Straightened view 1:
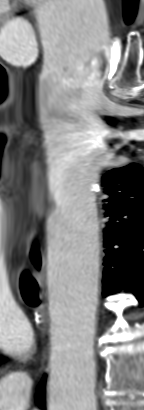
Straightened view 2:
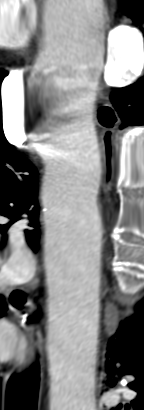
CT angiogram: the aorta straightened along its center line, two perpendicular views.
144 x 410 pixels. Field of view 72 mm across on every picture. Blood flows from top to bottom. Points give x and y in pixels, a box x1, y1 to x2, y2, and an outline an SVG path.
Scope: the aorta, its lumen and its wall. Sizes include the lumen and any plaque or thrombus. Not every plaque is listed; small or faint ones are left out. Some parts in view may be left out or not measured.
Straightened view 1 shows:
Aorta from the ascending part to the descending thoracic part x1=29 y1=0 x2=113 y2=409: no aneurysm, dissection or stenosis, up to about 34 mm wide on this picture. Wall calcification: (x=96, y=187).
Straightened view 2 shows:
Aorta from the ascending part to the descending thoracic part x1=28 y1=0 x2=105 y2=409: single lumen, without aneurysm or stenosis, up to about 32 mm wide on this picture.
Impression:
No aneurysm, dissection or stenosis here. Atherosclerosis, with aortic wall calcification.